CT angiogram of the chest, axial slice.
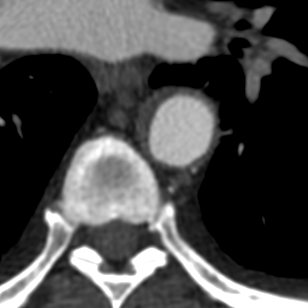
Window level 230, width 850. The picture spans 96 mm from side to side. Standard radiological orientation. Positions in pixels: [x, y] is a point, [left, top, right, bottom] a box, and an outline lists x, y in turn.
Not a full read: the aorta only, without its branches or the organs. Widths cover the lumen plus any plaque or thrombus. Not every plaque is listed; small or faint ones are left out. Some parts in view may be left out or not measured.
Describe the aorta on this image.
Descending thoracic aorta outline [174, 98, 201, 102, 217, 122, 213, 148, 193, 163, 173, 163, 152, 151, 152, 122, 156, 113]: no aneurysm, dissection or stenosis, diameter about 21 mm.